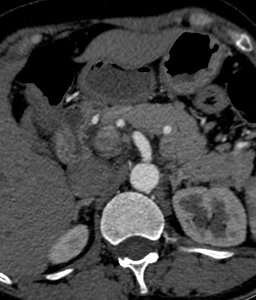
Transverse CT angiography image through the aorta.
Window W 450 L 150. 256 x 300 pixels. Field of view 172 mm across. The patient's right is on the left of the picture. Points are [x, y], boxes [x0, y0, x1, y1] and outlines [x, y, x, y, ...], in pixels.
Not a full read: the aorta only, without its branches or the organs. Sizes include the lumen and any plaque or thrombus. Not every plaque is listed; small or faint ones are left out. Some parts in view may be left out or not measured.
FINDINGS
Aorta [130, 158, 159, 191]: single lumen, without aneurysm or stenosis, about 21 mm across. Patent lumen: about 250 HU.
Impression:
No aneurysm, dissection or stenosis here.